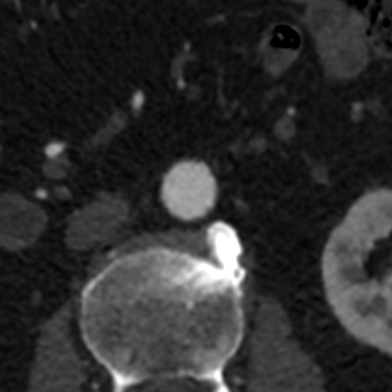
CT angiography of the abdomen, axial slice.
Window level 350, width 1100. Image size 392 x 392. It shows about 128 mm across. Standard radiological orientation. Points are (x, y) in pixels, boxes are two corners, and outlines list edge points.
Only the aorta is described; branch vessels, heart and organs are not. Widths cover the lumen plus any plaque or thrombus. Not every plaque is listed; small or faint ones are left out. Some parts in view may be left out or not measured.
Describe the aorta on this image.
Abdominal aorta: (164, 162)-(214, 217)
- finding: not aneurysmal, dissected or narrowed
- size: 19 x 17 mm